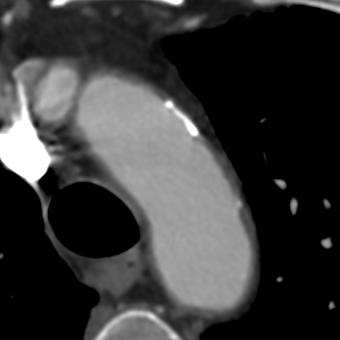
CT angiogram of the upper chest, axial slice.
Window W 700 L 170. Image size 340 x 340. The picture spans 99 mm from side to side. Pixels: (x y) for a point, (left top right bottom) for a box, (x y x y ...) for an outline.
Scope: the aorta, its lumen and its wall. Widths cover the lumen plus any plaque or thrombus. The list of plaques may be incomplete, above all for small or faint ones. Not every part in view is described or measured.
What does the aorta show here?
Aortic arch: outline (94 78 118 78 145 90 159 90 199 127 199 141 240 198 238 220 249 244 247 279 233 305 189 305 167 288 154 254 147 212 92 148 78 125 78 99)
- finding: not aneurysmal, dissected or narrowed
- size: cut lengthwise, about 27 mm wide
- lumen: near 250 HU
- calcified plaque: (193 130)